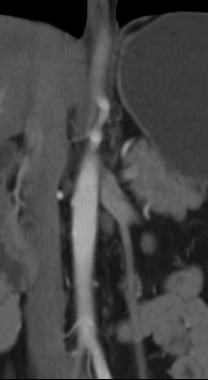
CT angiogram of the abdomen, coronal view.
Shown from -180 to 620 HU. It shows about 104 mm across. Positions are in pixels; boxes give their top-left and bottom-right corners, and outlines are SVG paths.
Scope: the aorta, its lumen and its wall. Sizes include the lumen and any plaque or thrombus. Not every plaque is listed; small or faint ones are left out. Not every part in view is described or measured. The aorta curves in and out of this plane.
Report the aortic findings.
Abdominal aorta outline M93 128H98L100 139L92 152L96 158L98 186L88 303L99 351H91L80 342L77 325L79 288L73 251V196L91 144L89 131Z: normal, cut off-center by this plane.